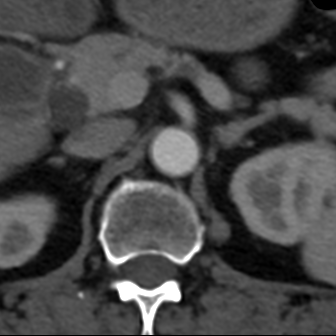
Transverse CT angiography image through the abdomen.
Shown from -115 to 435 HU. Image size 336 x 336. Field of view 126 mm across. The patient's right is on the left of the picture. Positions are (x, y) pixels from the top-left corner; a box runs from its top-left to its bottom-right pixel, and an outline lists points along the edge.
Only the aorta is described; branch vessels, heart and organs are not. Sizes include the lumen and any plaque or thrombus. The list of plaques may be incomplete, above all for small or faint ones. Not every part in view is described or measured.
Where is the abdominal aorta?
Outline (165, 131) (181, 131) (194, 143) (195, 159) (187, 169) (170, 171) (157, 164) (155, 141).
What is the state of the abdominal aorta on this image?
Not aneurysmal, dissected or narrowed.
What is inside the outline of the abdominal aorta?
Contrast-filled lumen: near 240 HU.
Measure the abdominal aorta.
About 16 mm across.